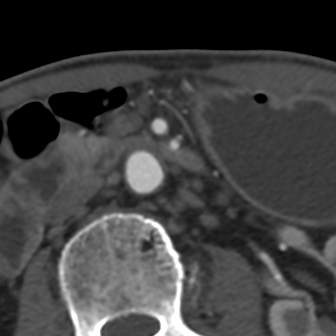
CT angiography of the abdomen, axial slice.
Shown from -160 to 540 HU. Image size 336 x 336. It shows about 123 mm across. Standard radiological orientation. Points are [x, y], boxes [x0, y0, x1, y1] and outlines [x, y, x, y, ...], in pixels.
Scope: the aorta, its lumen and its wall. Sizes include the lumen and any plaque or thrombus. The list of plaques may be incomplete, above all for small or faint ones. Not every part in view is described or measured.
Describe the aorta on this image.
Abdominal aorta: [127, 152, 162, 193]
- finding: not aneurysmal, dissected or narrowed
- size: 16 x 13 mm